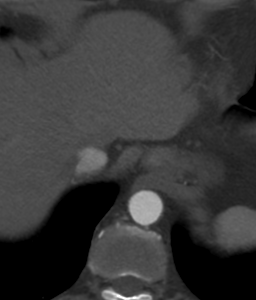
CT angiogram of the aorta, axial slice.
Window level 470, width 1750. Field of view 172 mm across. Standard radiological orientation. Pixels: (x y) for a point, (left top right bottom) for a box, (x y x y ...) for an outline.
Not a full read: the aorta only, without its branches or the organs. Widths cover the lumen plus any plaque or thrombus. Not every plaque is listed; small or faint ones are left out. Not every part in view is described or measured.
Findings:
Aorta (129 191 162 225): single lumen, without aneurysm or stenosis, measuring 23 by 23 mm.
IMPRESSION
No aneurysm, dissection or stenosis here.